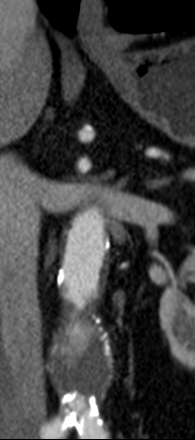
CT angiogram of the abdomen, coronal view.
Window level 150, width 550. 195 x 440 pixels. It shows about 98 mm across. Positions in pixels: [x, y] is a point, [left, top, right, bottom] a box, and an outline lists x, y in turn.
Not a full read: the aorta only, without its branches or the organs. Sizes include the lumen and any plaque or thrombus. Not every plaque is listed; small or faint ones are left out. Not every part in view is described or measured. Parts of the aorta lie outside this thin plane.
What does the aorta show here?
Abdominal aorta [59, 210, 109, 294]: single lumen, without aneurysm or stenosis, greatest width here about 24 mm. Contrast-filled lumen: outline [87, 210, 97, 210, 103, 221, 104, 246, 102, 249, 104, 253, 97, 273, 95, 294, 64, 279, 66, 273, 63, 263, 68, 233, 72, 229, 74, 219], near 270 HU. Non-calcified plaque or thrombus: outline [64, 233, 67, 234, 67, 240, 65, 254, 61, 257, 59, 245]; [69, 226]; outline [106, 250, 109, 251, 106, 284, 102, 289, 98, 289, 98, 273]. Calcified plaque: [61, 272]; [107, 245].
Abdominal aorta [41, 270, 113, 438]: aneurysmal dilatation, only partly in this plane. Contrast-filled lumen: outline [56, 418, 61, 430, 65, 431, 63, 437, 43, 438, 41, 434, 43, 426]; outline [66, 283, 90, 293, 91, 296, 81, 309, 78, 309, 65, 296]; outline [87, 418, 93, 418, 98, 425, 102, 426, 106, 433, 103, 438, 81, 437]. Non-calcified plaque or thrombus: [83, 369], about 40 HU. Calcified plaque: [60, 278]; [71, 421]; [94, 409].